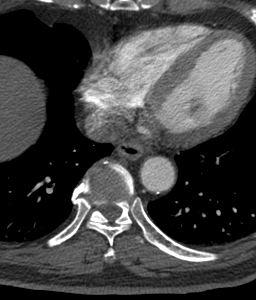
Axial CT angiogram image of the chest.
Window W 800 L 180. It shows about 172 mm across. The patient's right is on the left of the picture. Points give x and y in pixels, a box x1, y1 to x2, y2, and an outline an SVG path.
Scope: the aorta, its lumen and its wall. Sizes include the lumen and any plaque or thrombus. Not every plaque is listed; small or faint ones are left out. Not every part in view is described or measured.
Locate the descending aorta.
Outline M154 157H162L169 160L174 165L177 172V180L174 187L169 192L162 195H154L147 192L142 187L139 180V172L142 165L147 160Z.
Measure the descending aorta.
Measuring 26 by 26 mm.
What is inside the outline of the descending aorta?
Contrast-filled lumen: outline M157 157L166 160L172 167L173 172L170 185L158 191L149 189L143 183L141 175L144 164L148 160Z. Non-calcified plaque or thrombus: outline M172 163L177 172V180L174 187L169 192L162 195H154L147 192L142 187L139 180L140 175L142 183L149 190H153L159 194L160 191L167 189L173 182L174 177L173 167L171 166Z, along the left posterior wall.
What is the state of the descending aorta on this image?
No aneurysm, dissection or stenosis.